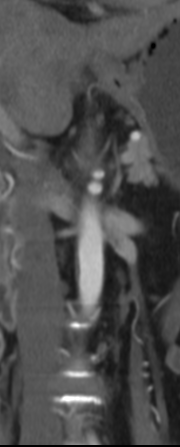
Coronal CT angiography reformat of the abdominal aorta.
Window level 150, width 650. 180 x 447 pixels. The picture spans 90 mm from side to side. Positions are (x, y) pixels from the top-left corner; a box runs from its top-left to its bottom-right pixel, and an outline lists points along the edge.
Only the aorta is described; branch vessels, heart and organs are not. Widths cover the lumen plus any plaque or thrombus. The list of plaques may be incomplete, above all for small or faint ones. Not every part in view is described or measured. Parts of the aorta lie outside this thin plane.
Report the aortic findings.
Abdominal aorta: (79, 209)-(102, 308)
- finding: unremarkable
- size: only partly in this plane